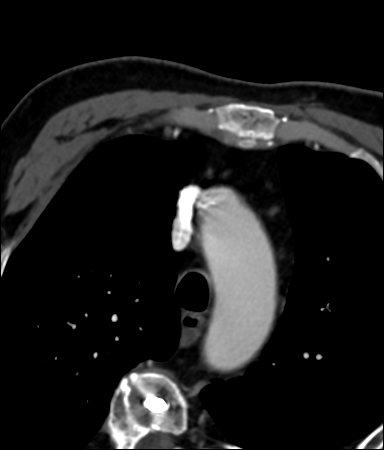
CT angiogram of the upper chest, axial slice.
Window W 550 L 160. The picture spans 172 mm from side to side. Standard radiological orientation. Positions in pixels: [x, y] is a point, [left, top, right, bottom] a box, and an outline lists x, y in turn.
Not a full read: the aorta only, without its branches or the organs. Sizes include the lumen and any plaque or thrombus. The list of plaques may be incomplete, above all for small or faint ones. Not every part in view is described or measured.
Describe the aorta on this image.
Aortic arch outline [211, 188, 236, 195, 252, 211, 267, 238, 275, 266, 275, 308, 270, 328, 252, 356, 242, 365, 232, 369, 213, 368, 206, 361, 204, 354, 204, 344, 215, 306, 215, 290, 200, 242, 201, 218, 192, 210, 192, 204, 201, 191]: single lumen, without aneurysm or stenosis, cut lengthwise, about 29 mm wide. Lumen: near 250 HU.